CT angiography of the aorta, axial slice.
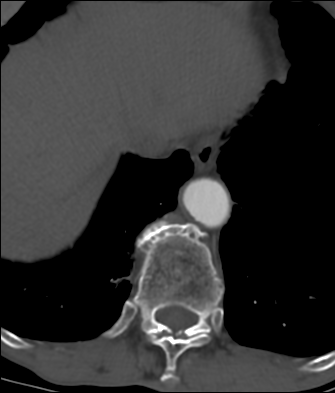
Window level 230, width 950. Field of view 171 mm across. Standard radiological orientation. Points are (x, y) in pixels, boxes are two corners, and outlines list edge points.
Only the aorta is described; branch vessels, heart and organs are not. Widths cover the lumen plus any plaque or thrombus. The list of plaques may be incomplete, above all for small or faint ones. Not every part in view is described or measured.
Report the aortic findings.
Aorta: (185, 179)-(227, 226)
- finding: no aneurysm, dissection or stenosis
- size: 25 x 21 mm